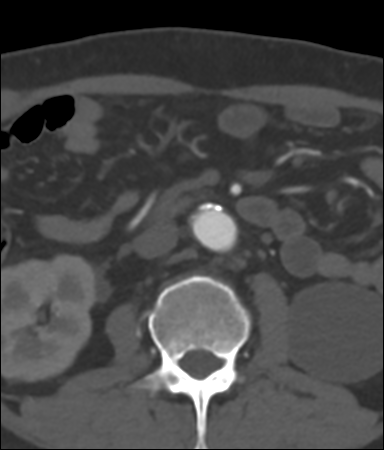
CT angiogram of the abdomen, axial slice.
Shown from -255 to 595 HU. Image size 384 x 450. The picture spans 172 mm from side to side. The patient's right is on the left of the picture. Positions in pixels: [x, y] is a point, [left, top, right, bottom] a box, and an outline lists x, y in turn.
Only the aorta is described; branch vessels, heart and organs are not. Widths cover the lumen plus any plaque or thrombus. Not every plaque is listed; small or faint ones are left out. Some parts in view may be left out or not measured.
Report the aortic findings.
Abdominal aorta [194, 206, 234, 248]: not aneurysmal, dissected or narrowed, short axis about 17 mm (oblique cut). Calcified plaque: [218, 208], on the anterior side.